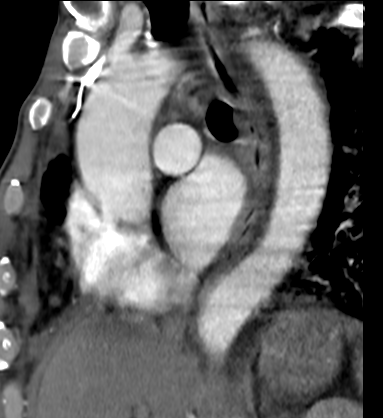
Oblique sagittal (candy-cane) CT angiography reformat of the thoracic aorta.
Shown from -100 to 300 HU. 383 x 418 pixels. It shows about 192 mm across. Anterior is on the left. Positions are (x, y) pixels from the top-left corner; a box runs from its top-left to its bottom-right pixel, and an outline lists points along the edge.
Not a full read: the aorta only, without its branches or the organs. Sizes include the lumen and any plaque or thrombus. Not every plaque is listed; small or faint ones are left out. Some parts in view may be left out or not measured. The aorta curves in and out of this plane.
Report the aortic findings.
Ascending aorta: outline (158, 53) (165, 55) (172, 67) (171, 80) (150, 121) (148, 132) (150, 196) (118, 209) (101, 211) (94, 203) (79, 164) (78, 125) (92, 90) (103, 79) (103, 68) (136, 58) (143, 60)
- finding: borderline in width, below aneurysm size; no dissection or stenosis
- size: greatest width here about 35 mm
Descending thoracic aorta: outline (256, 42) (290, 53) (310, 77) (329, 140) (326, 181) (290, 265) (279, 272) (267, 296) (252, 307) (219, 356) (210, 351) (199, 332) (205, 298) (262, 246) (256, 243) (268, 231) (278, 197) (280, 127) (275, 98) (251, 59) (251, 43)
- finding: not aneurysmal, dissected or narrowed
- size: only partly in this plane